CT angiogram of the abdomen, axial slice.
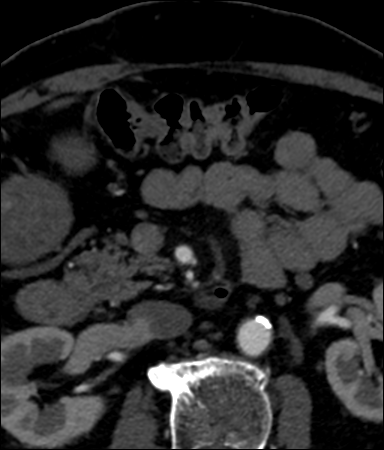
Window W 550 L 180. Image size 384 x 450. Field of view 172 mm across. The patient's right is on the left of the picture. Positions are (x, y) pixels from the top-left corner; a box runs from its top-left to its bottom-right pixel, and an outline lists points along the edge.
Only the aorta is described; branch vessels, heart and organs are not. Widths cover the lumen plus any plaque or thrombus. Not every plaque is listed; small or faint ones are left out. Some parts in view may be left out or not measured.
FINDINGS
Abdominal aorta outline (255, 317) (263, 317) (270, 324) (270, 331) (267, 343) (257, 353) (249, 353) (240, 344) (240, 330): not aneurysmal, dissected or narrowed, about 13 mm wide, cut at a slant. Wall calcification: (260, 319), on the left anterior side.
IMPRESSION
No aneurysm, dissection or stenosis here. Atherosclerosis, with aortic wall calcification.